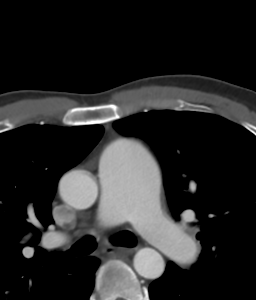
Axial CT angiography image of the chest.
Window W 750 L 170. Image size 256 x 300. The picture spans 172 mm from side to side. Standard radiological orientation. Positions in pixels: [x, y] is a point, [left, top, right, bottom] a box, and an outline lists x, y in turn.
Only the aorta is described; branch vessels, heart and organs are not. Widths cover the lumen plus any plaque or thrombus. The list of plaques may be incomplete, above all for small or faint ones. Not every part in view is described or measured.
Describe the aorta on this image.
Ascending aorta outline [72, 171, 85, 171, 96, 184, 96, 197, 93, 202, 85, 208, 75, 208, 69, 205, 60, 194, 61, 179]: single lumen, without aneurysm or stenosis, 27 x 24 mm. Patent lumen: near 340 HU.
Descending aorta outline [143, 248, 153, 249, 162, 258, 163, 269, 156, 277, 145, 277, 134, 267, 135, 255]: no aneurysm, dissection or stenosis, 22 x 19 mm.